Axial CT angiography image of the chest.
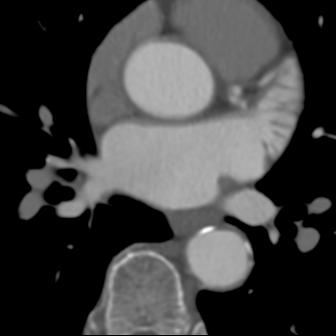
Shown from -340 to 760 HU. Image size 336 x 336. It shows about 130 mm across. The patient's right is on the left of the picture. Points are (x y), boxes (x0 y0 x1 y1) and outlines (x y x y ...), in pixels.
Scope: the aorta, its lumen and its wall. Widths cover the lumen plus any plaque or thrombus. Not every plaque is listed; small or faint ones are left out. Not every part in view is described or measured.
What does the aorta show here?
Ascending aorta: (126 42 211 115)
- finding: no aneurysm, dissection or stenosis
- size: short axis about 28 mm (oblique cut)
Descending thoracic aorta: (188 227 253 285)
- finding: not aneurysmal, dissected or narrowed
- size: 26 x 22 mm
- lumen: about 390 HU
- calcified plaque: (206 230), on the right anterior side